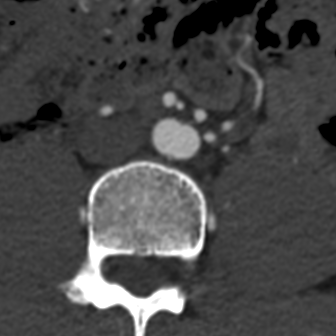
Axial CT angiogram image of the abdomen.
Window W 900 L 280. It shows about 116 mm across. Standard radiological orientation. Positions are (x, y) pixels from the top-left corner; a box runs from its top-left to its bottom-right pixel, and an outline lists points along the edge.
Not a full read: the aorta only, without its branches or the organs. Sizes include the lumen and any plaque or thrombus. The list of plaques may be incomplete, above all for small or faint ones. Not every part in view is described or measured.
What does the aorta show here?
Abdominal aorta: (153, 120)-(198, 158)
- finding: normal
- size: about 13 mm wide, cut at a slant
- patent lumen: about 420 HU